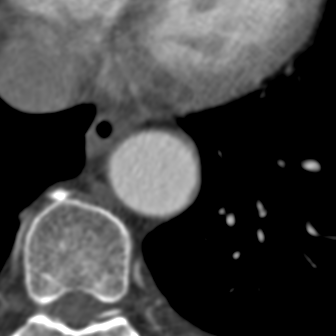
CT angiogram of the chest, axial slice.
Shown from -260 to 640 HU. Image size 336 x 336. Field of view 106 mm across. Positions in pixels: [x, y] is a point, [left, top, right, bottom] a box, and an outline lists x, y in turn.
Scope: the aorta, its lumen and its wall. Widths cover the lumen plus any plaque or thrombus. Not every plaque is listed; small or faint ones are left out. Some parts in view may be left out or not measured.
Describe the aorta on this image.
[{"segment": "descending thoracic aorta", "location": "[111, 133, 195, 214]", "finding": "not aneurysmal, dissected or narrowed", "size": "diameter about 27 mm"}]